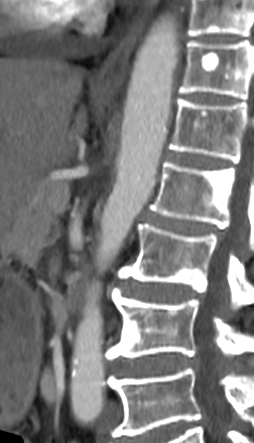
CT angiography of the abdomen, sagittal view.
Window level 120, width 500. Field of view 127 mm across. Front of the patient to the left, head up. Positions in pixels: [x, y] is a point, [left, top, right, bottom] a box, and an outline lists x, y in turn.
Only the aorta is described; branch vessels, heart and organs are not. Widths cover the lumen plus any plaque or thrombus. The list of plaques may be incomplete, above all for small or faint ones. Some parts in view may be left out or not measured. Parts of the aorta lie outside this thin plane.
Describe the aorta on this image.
Aorta from the diaphragm to the abdominal part outline [162, 21, 168, 21, 173, 27, 177, 53, 171, 73, 166, 140, 160, 150, 156, 181, 115, 255, 109, 263, 100, 265, 101, 220, 109, 198, 109, 185, 116, 178, 125, 104, 135, 62, 152, 29]: single lumen, without aneurysm or stenosis, greatest width here about 22 mm.
Abdominal aorta [70, 282, 105, 423]: no aneurysm, dissection or stenosis, up to about 16 mm wide on this picture. Calcified plaque: [74, 373].